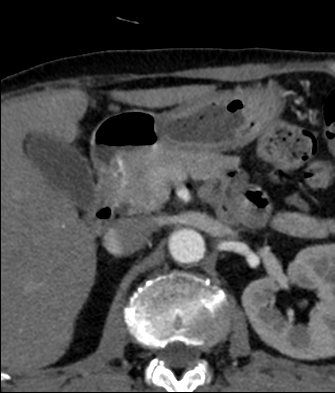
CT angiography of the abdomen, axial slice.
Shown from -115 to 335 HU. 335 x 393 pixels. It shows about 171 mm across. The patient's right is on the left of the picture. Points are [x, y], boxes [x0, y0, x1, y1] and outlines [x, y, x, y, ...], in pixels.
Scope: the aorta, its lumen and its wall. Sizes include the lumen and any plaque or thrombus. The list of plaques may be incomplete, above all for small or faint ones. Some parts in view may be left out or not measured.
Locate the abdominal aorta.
Outline [178, 231, 192, 232, 202, 241, 202, 256, 193, 266, 185, 266, 177, 261, 170, 251, 170, 239].
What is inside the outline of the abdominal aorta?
Lumen: near 240 HU.
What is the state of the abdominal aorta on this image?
No aneurysm, dissection or stenosis.
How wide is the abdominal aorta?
Diameter about 18 mm.